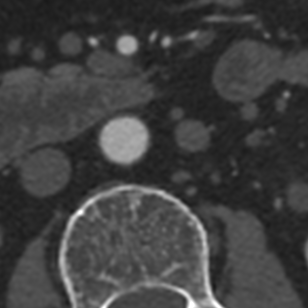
Axial CT angiogram image of the abdomen.
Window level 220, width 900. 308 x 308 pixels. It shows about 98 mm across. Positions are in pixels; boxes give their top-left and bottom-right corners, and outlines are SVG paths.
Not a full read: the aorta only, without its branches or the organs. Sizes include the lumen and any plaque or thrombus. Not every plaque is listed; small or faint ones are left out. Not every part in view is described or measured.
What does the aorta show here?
Abdominal aorta: x1=101 y1=119 x2=147 y2=162
- finding: no aneurysm, dissection or stenosis
- size: measuring 15 by 14 mm
- contrast-filled lumen: about 340 HU